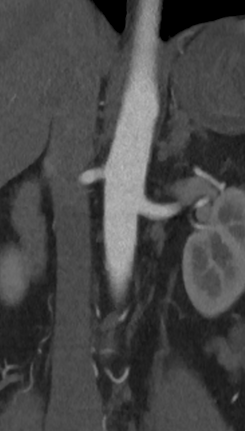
Coronal CT angiography reformat of the abdominal aorta.
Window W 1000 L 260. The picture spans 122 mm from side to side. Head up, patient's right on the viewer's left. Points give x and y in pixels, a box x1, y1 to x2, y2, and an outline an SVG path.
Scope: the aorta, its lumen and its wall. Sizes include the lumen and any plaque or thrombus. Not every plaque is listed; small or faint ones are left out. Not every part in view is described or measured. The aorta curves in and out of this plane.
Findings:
Aorta from the descending thoracic part to the abdominal part outline M145 0H158L154 46L158 110L143 177L145 199L136 214L129 274L122 280L124 284H116L112 280L104 241L106 165L133 69L131 64L137 49L135 38L139 37V18Z: no aneurysm, dissection or stenosis, greatest width here about 20 mm.
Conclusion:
No aneurysm, dissection or stenosis here.